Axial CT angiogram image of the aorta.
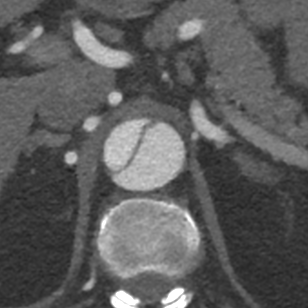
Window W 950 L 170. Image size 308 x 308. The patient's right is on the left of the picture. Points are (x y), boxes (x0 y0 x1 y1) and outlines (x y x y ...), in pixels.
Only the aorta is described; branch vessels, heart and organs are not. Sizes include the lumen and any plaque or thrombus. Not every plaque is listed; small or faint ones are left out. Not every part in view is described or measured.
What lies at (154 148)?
False lumen of the aorta.
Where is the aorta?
Outline (135 118 146 118 152 122 170 125 181 138 185 150 183 165 175 177 151 190 128 190 119 186 113 180 113 171 104 160 104 143 111 131 126 120).
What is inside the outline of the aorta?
True lumen: outline (135 118 146 118 151 123 148 126 143 125 145 136 137 140 134 154 113 171 104 160 104 143 117 125), on the right anterior side, about 400 HU. False lumen: outline (156 122 170 125 181 138 185 150 181 169 168 182 151 190 128 190 119 186 113 180 113 173 131 162 151 125), on the left posterior side, near 380 HU.
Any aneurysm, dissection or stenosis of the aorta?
Dissection, with two lumens.